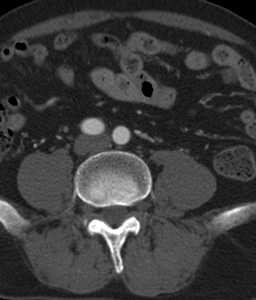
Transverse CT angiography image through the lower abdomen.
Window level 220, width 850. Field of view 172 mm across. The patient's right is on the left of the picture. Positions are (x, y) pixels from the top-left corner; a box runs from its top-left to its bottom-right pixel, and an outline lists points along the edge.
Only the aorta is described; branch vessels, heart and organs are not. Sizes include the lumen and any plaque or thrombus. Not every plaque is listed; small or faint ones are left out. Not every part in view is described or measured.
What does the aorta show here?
Right iliac artery (101, 126): no dissection or stenosis seen.
Left iliac artery (113, 127)-(128, 143): no aneurysm, dissection or stenosis, about 11 mm across.